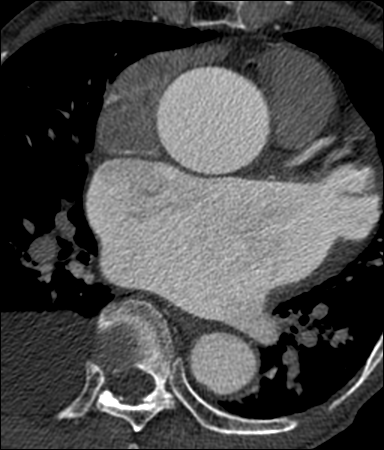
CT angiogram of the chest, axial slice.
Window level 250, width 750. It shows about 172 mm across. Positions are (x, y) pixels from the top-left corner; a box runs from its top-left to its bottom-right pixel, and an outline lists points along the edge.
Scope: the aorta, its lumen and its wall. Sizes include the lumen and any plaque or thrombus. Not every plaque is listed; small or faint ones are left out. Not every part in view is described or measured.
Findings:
Proximal ascending aorta outline (195, 68) (228, 69) (251, 81) (266, 102) (269, 111) (269, 132) (264, 145) (248, 164) (236, 170) (225, 173) (191, 170) (176, 161) (161, 142) (156, 126) (158, 103) (164, 91) (176, 78): aneurysmal dilatation, diameter about 49 mm.
Descending aorta outline (206, 333) (227, 333) (236, 336) (244, 341) (254, 354) (254, 374) (238, 390) (216, 393) (195, 378) (191, 370) (191, 351) (195, 342): single lumen, without aneurysm or stenosis, diameter about 28 mm. Lumen: about 320 HU.
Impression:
Aneurysm of the proximal ascending aorta.